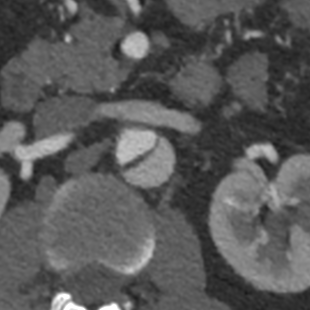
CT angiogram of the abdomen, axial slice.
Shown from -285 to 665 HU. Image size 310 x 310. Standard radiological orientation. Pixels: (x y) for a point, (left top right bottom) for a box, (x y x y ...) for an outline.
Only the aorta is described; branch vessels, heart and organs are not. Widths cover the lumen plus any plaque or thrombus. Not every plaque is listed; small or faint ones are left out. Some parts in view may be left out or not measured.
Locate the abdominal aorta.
Outline (124 129 149 129 168 143 173 153 173 171 167 179 156 186 142 186 128 181 116 157 116 146).
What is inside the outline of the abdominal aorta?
True lumen: outline (124 129 149 129 156 134 156 140 153 147 121 164 116 157 116 146), on the right anterior side. False lumen: outline (161 138 168 143 173 153 173 171 168 178 156 186 142 186 128 181 125 173 142 164 155 151), along the left posterior wall, about 270 HU.
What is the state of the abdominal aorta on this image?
Dissection, with two lumens.